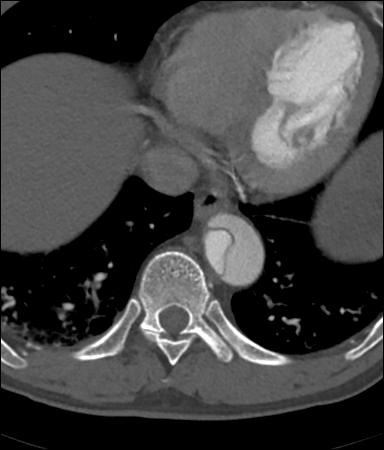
Axial CT angiography image of the chest.
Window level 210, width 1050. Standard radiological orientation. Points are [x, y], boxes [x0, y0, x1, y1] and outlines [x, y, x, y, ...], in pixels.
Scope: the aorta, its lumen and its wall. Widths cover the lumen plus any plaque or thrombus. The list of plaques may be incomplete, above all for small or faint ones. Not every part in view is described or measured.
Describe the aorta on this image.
Descending aorta [204, 213, 263, 284]: dissected, with a true and a false lumen. True lumen: outline [209, 231, 219, 234, 230, 248, 231, 268, 226, 279, 222, 279, 207, 260, 204, 236], along the right wall, near 420 HU. False lumen: [247, 256], along the left wall, about 320 HU.